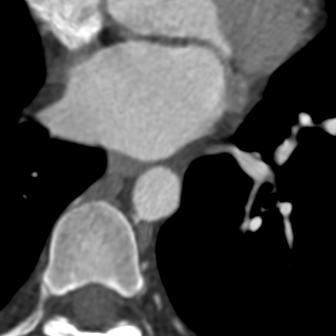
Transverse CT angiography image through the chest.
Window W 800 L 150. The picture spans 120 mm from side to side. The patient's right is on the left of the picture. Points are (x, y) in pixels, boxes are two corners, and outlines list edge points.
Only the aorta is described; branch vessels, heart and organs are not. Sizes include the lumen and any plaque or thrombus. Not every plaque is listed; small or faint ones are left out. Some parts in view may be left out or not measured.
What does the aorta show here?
Descending aorta outline (153, 167) (168, 169) (178, 179) (178, 200) (169, 209) (145, 209) (134, 203) (136, 184): unremarkable, about 16 mm across. Patent lumen: about 320 HU.